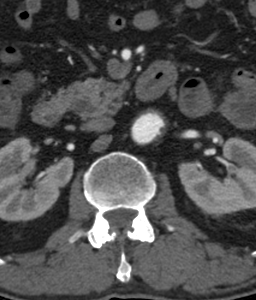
CT angiogram of the abdomen, axial slice.
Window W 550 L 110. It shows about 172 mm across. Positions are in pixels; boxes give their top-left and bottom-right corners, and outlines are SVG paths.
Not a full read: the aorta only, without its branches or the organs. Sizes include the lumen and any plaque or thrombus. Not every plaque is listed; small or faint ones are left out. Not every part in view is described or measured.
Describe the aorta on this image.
Abdominal aorta outline M147 109H156L164 113L168 118L169 126L164 134L156 136L148 142H138L133 138L132 127L139 114Z: no aneurysm, dissection or stenosis, short axis about 20 mm (oblique cut). Patent lumen: outline M147 113H155L162 119L164 124L159 128L160 133L150 141L138 142L133 138L132 127L140 116Z, on the right posterior side. Non-calcified wall material: outline M147 109L159 110L167 116L169 126L164 134H161L160 128L165 124L158 114L155 112L140 113Z, along the left anterior wall.